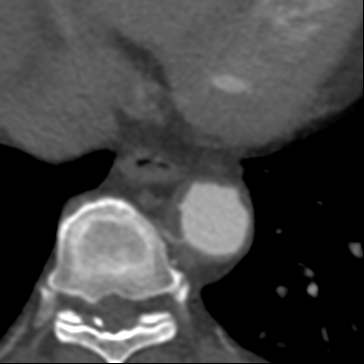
CT angiogram of the chest, axial slice.
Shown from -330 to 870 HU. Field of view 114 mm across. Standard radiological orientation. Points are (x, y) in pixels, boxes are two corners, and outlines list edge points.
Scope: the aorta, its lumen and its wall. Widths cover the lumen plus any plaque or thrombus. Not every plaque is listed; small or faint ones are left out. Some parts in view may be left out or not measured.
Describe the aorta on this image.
Descending aorta: outline (202, 177) (219, 177) (234, 184) (245, 195) (251, 210) (251, 228) (245, 242) (233, 254) (219, 260) (201, 260) (187, 254) (175, 242) (169, 228) (169, 210) (175, 195) (186, 184)
- finding: no aneurysm, dissection or stenosis
- size: 26 x 26 mm
- patent lumen: outline (193, 184) (215, 184) (236, 190) (238, 201) (247, 212) (247, 227) (243, 242) (231, 254) (212, 256) (184, 240) (179, 206)
- non-calcified wall material: outline (184, 186) (187, 193) (178, 206) (183, 240) (207, 255) (206, 260) (187, 254) (175, 242) (169, 228) (171, 203), along the right wall, about 70 HU